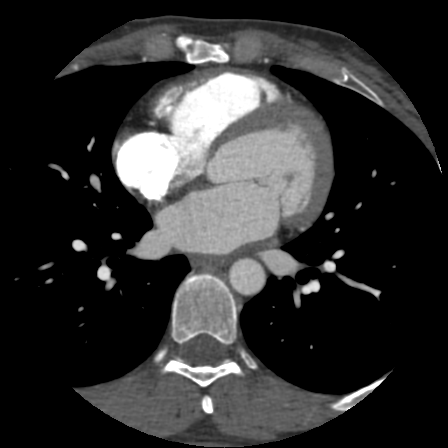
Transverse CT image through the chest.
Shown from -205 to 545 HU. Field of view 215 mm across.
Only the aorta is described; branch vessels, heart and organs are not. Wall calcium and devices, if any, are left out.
Aortic parts shown: descending aorta.
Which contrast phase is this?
This is an arterial-phase CT angiogram. Attenuation in the aorta is near 300 HU.
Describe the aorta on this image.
Normal aorta.